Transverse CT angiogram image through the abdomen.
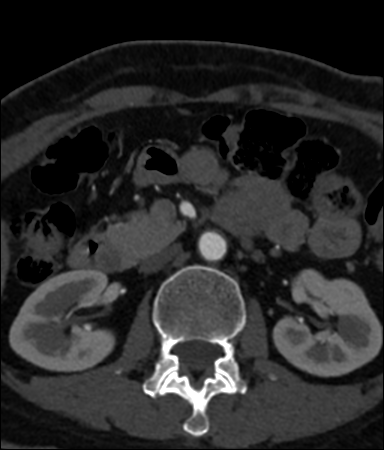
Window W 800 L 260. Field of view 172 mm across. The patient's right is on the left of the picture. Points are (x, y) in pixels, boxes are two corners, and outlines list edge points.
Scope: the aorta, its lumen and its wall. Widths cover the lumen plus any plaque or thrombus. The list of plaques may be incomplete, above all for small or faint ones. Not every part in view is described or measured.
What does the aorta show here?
Abdominal aorta (200, 233)-(225, 258): not aneurysmal, dissected or narrowed, about 12 mm across.